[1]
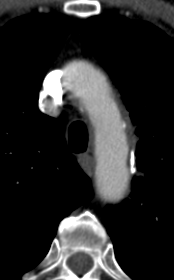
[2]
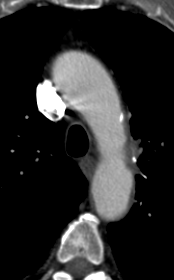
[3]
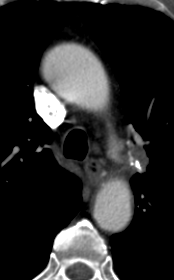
Consecutive axial CT angiography images running from head to feet.
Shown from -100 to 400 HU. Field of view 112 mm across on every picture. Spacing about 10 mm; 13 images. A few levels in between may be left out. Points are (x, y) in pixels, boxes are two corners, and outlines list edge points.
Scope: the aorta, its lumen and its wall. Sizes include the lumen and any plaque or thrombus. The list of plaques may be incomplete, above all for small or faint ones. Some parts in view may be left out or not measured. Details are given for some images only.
Image 1. Aortic arch outline (73, 62) (87, 63) (105, 78) (109, 95) (116, 106) (122, 123) (122, 130) (126, 137) (126, 145) (128, 147) (126, 155) (128, 177) (126, 187) (118, 198) (106, 198) (98, 188) (95, 175) (97, 164) (95, 142) (96, 127) (81, 99) (68, 89) (62, 81) (62, 70): no aneurysm, dissection or stenosis, cut lengthwise, about 21 mm wide.
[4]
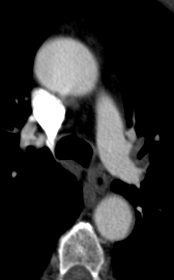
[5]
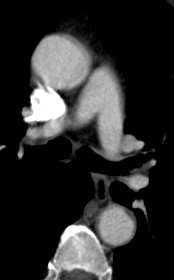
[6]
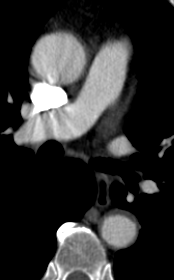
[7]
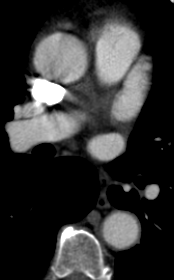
Image 5. Ascending aorta (33, 36)-(87, 88): borderline calibre; not dissected or narrowed, about 35 mm across. Descending aorta (100, 205)-(135, 244): single lumen, without aneurysm or stenosis, diameter about 24 mm. Non-calcified wall material: (129, 213), on the left anterior side.
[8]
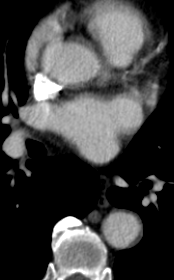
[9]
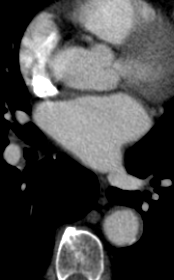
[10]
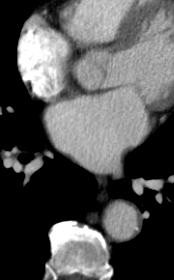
Image 9. Descending aorta (106, 211)-(136, 243): not aneurysmal, dissected or narrowed, measuring 22 by 20 mm.
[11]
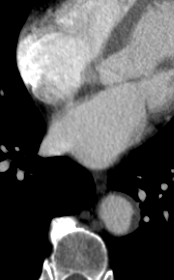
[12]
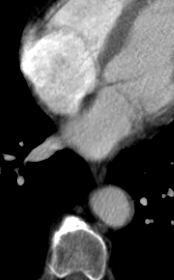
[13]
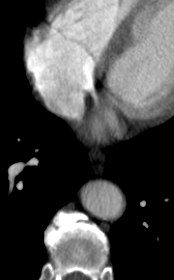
Image 12. Descending aorta (94, 189)-(134, 226): no aneurysm, dissection or stenosis, short axis about 23 mm (oblique cut). Lumen: (116, 211). Non-calcified wall material: (131, 208), on the left side.
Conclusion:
Borderline calibre of the ascending aorta, seen from images 4 to 5. No dissection or stenosis on these images. Atherosclerosis, with calcified plaque and non-calcified plaque or thrombus.